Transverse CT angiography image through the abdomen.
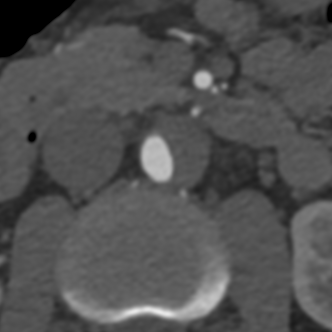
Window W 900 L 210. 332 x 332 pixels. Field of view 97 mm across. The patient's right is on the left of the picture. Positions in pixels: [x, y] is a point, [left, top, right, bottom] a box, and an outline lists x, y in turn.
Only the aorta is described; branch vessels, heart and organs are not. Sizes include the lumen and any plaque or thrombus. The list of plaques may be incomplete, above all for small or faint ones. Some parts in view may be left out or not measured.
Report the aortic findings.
Abdominal aorta [140, 121, 210, 186]: dissected segment, 21 x 19 mm. True lumen: [156, 159], on the right side, about 410 HU. Non-calcified plaque or thrombus: outline [165, 121, 189, 121, 208, 137, 210, 165, 194, 184, 167, 184, 174, 160, 165, 139, 155, 131], along the left wall, near 50 HU.